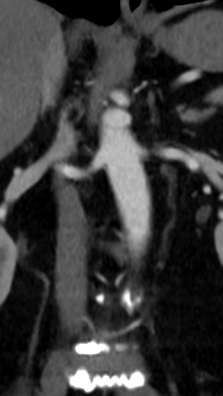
CT angiogram of the abdomen, coronal view.
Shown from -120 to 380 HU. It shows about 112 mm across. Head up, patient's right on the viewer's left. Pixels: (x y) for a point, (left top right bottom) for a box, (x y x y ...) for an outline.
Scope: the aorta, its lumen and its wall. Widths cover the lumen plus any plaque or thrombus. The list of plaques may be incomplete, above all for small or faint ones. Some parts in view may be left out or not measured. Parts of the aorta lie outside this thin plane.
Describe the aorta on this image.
Abdominal aorta: outline (108 109 120 109 123 112 128 121 124 128 140 149 139 163 142 167 149 202 147 233 140 246 134 246 129 240 129 231 112 179 102 162 100 147 104 130 103 116)
- finding: single lumen, without aneurysm or stenosis
- size: up to about 18 mm wide on this picture